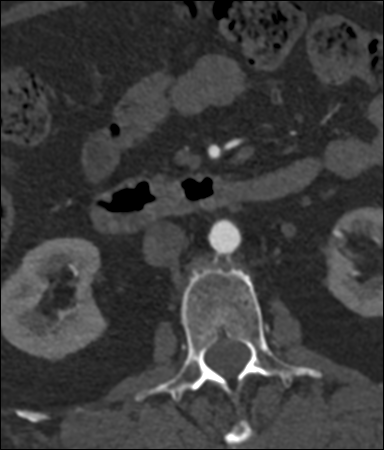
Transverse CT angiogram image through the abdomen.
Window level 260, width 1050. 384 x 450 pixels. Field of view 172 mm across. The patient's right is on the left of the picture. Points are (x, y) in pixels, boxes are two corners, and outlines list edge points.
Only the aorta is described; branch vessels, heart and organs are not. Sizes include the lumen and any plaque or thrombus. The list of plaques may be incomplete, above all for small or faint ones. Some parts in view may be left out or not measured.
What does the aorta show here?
[{"segment": "abdominal aorta", "location": "(210, 221)-(239, 254)", "finding": "not aneurysmal, dissected or narrowed", "size": "measuring 16 by 13 mm"}]